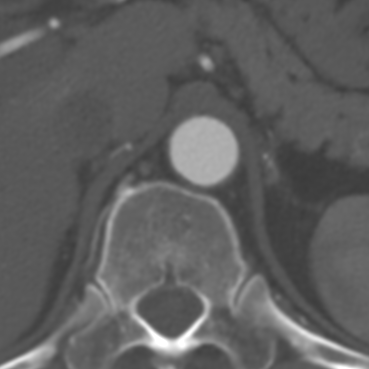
CT angiography of the aorta, axial slice.
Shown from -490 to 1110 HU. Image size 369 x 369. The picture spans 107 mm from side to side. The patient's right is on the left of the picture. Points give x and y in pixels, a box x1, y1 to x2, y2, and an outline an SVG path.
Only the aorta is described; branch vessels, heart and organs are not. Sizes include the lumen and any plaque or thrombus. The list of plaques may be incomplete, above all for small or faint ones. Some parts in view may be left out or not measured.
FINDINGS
Aorta x1=170 y1=116 x2=238 y2=186: single lumen, without aneurysm or stenosis, measuring 21 by 20 mm.
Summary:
No aneurysm, dissection or stenosis here.